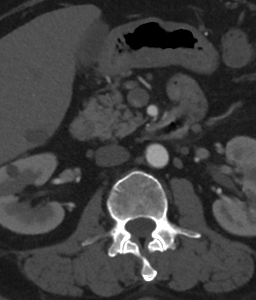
CT angiogram of the abdomen, axial slice.
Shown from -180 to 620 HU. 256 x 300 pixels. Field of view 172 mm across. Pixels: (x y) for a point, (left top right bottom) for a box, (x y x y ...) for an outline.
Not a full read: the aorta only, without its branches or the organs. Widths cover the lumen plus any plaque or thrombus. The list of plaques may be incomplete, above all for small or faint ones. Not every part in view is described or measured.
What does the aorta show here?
Abdominal aorta (147 145 167 166): no aneurysm, dissection or stenosis, diameter about 15 mm.